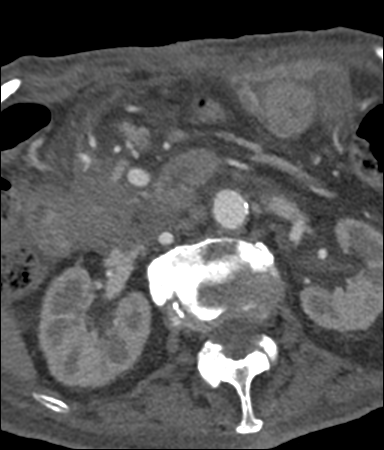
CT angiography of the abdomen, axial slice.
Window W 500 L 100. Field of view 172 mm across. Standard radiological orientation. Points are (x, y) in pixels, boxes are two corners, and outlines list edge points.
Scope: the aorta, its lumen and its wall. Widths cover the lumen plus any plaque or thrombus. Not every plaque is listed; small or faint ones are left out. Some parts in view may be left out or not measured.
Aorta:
Abdominal aorta (215, 191)-(249, 227): single lumen, without aneurysm or stenosis, diameter about 16 mm. Calcified plaque: (246, 205), along the left wall.
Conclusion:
No aneurysm, dissection or stenosis here. Atherosclerosis, with aortic wall calcification.